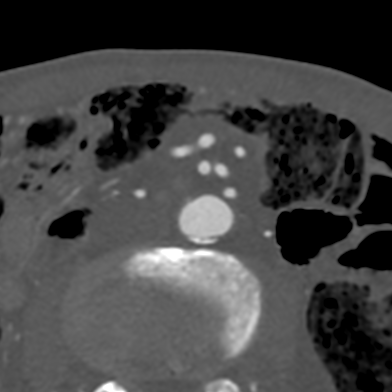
Axial CT angiography image of the abdomen.
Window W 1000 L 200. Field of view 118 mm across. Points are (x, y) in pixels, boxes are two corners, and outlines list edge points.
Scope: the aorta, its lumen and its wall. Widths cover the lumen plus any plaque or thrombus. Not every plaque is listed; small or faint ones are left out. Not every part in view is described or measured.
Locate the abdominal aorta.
(180, 196)-(231, 244).
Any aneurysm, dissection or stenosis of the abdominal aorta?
No aneurysm, dissection or stenosis.
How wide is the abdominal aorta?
Measuring 16 by 14 mm.
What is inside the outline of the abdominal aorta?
Lumen: near 440 HU.